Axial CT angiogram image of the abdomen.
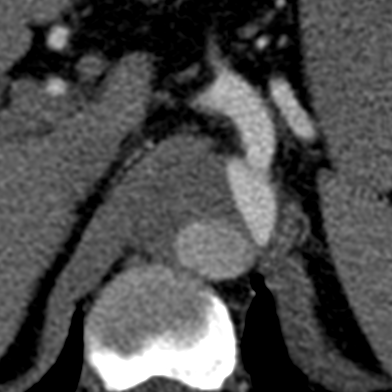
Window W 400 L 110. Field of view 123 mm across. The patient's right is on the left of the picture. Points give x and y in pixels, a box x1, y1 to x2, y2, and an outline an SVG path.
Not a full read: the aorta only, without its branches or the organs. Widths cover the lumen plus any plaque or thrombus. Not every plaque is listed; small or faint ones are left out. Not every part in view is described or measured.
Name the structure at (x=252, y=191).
True lumen of the abdominal aorta.
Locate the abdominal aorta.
x1=142 y1=154 x2=276 y2=277.
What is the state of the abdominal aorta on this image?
Dissected, with a true and a false lumen.
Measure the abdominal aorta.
44 x 38 mm.
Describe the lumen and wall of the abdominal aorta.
True lumen: outline M230 159H259L268 166L276 219L274 234L263 245L254 241L234 206L236 202L226 177V162Z, along the left anterior wall. False lumen: outline M203 219L207 223L213 219L224 220L248 247L244 251L252 256L244 262L240 273L209 277L179 262L173 245L179 232L192 221L199 223Z, on the posterior side, near 120 HU. Non-calcified plaque or thrombus: outline M203 154L225 160V177L235 202L233 206L240 213L250 238L245 239L225 218H211L207 222L203 218L192 220L180 229L171 245L184 268L177 271L151 249L144 234L142 213L151 189L169 171Z, along the right anterior wall.